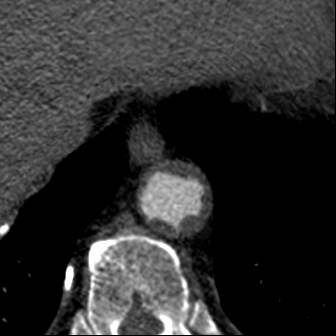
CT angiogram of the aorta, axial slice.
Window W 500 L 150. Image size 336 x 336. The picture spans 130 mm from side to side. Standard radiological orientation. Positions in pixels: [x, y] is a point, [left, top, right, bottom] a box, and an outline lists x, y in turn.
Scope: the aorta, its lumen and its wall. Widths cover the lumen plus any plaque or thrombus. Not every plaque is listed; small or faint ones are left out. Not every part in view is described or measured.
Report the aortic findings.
Aorta: [137, 162, 211, 233]
- finding: single lumen, without aneurysm or stenosis
- size: about 29 mm across
- patent lumen: outline [156, 173, 195, 181, 201, 187, 197, 214, 188, 212, 176, 226, 171, 221, 153, 216, 152, 211, 146, 214, 141, 207, 141, 198]
- non-calcified plaque or thrombus: [145, 182], on the right anterior side; [189, 223], on the left posterior side